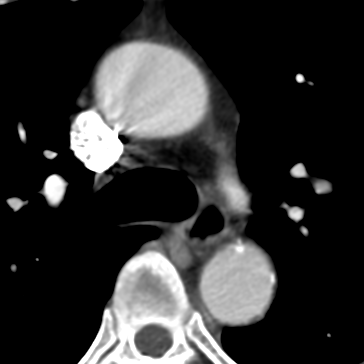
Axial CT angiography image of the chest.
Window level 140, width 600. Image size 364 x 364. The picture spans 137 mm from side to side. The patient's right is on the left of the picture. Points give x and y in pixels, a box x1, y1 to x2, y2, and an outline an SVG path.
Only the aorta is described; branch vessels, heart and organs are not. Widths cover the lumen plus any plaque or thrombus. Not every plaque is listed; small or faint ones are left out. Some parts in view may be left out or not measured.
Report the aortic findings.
Ascending aorta outline M128 44L159 45L172 49L197 69L206 90V105L201 117L190 128L175 134L141 135L120 130L107 121L105 113L98 107V74L105 60Z: single lumen, without dissection or stenosis; this cut does not show the true width, short axis about 34 mm (oblique cut). Lumen: near 300 HU.
Descending aorta outline M234 242H243L254 249L274 271V278L267 303L258 314L245 321H221L212 314L203 299L202 276L205 267Z: not aneurysmal, dissected or narrowed, about 28 mm across. Lumen: near 270 HU. Wall calcification: (x=239, y=248), along the anterior wall; (x=272, y=278), on the left side.